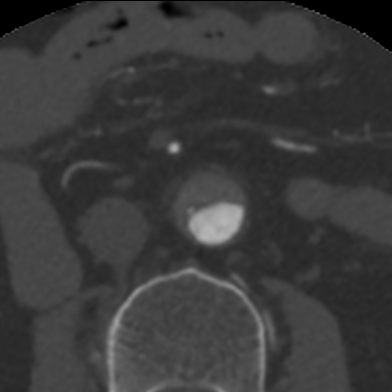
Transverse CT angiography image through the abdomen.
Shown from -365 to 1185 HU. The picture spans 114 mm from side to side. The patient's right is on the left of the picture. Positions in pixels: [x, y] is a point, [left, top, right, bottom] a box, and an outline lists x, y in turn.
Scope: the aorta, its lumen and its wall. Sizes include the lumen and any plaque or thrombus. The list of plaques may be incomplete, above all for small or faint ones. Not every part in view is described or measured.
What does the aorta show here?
Abdominal aorta [175, 175, 248, 245]: dissection, with two lumens, 22 x 21 mm. True lumen: outline [215, 202, 243, 205, 243, 219, 229, 240, 208, 245, 196, 240, 188, 225, 191, 212], along the posterior wall, about 660 HU. False lumen: outline [210, 175, 231, 177, 243, 189, 245, 204, 215, 201, 198, 209, 195, 201, 188, 201, 190, 217, 186, 229, 180, 229, 175, 212, 177, 192, 190, 179], along the anterior wall, about 110 HU.